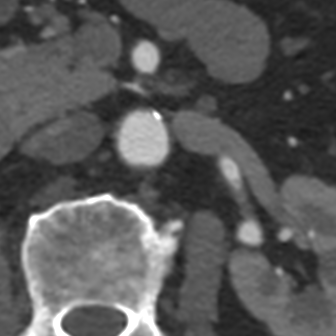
Transverse CT angiography image through the abdomen.
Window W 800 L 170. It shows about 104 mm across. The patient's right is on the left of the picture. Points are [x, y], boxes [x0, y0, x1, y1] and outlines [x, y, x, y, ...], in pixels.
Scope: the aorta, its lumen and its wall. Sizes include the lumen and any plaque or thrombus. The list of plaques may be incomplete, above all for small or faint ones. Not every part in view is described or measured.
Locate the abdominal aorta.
Outline [137, 109, 154, 109, 165, 118, 169, 153, 156, 166, 131, 166, 120, 157, 116, 147, 122, 118].
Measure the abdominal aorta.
Measuring 19 by 17 mm.
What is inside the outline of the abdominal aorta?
Patent lumen: near 360 HU. Wall calcification: [159, 117], on the left anterior side.
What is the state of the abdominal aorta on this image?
No aneurysm, dissection or stenosis.